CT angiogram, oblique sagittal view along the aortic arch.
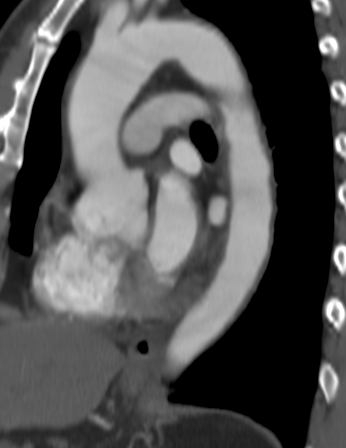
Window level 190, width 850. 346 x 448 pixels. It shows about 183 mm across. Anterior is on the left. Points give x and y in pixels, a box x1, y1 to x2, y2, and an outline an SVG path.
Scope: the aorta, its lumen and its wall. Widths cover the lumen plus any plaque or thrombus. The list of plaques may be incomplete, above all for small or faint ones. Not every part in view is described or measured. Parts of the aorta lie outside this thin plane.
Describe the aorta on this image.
Aorta from the ascending part to the descending thoracic part x1=70 y1=19 x2=274 y2=361: not aneurysmal, dissected or narrowed, up to about 33 mm wide on this picture. Non-calcified wall material: outline M244 100L255 101L258 116H253L248 109L242 106Z; outline M256 124H260L264 129V142L259 140L257 136Z; (x=271, y=188).